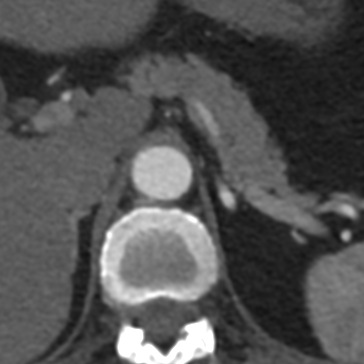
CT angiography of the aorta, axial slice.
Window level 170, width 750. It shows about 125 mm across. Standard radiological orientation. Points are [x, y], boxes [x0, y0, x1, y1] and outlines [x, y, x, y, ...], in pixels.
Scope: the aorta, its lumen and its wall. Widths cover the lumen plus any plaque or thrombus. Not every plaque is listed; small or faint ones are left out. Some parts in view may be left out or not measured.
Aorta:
Aorta [133, 147, 191, 198]: normal, 21 x 18 mm. Lumen: near 340 HU.
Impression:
Normal aorta here.